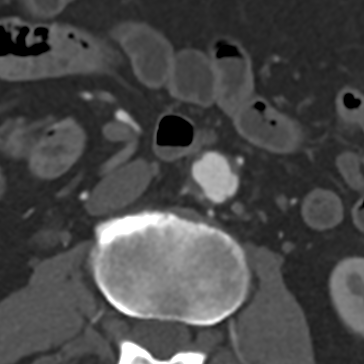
CT angiogram of the abdomen, axial slice.
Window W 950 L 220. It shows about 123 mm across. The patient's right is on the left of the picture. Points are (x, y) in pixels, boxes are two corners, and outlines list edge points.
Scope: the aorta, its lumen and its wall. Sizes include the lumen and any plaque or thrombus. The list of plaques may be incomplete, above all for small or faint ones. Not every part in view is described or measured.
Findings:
Abdominal aorta (191, 153)-(238, 201): not aneurysmal, dissected or narrowed, diameter about 17 mm. Contrast-filled lumen: outline (207, 153) (220, 155) (236, 177) (236, 188) (229, 195) (221, 191) (208, 196) (205, 193) (207, 183) (200, 184) (199, 177) (193, 175) (193, 167). Non-calcified plaque or thrombus: (196, 187), on the right posterior side, near 40 HU.
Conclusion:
No aneurysm, dissection or stenosis here. Atherosclerosis, with non-calcified plaque or thrombus.